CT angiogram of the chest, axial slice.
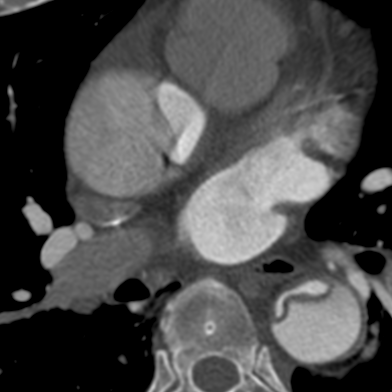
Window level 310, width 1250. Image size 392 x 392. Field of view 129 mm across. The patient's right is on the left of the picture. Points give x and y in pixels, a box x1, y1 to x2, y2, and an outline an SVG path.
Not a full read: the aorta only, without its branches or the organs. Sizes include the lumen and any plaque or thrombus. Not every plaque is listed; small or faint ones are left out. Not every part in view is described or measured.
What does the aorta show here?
Proximal ascending aorta outline M113 69L137 71L157 85L174 87L185 94L199 112L201 137L193 155L148 190H100L86 182L72 164L70 122L78 98L95 77Z: dissected, with a true and a false lumen, diameter about 42 mm. True lumen: (x=179, y=110), along the left wall. False lumen: outline M113 69H129L147 77L155 85L150 90L155 94L159 115L169 120V125L181 135V141L175 144L174 150L168 151L169 156L163 163L170 174L148 190H100L86 182L72 164L70 122L78 98L95 77Z, near 330 HU.
Descending thoracic aorta outline M320 277L351 283L356 288L362 312L360 338L345 357L323 363H302L294 359L271 332L273 304L284 291L306 279Z: dissection, with two lumens, measuring 31 by 28 mm. True lumen: outline M320 277L333 280L328 292L314 300L292 296L282 304V316L273 317V304L284 291L306 279Z, on the right anterior side, about 580 HU. False lumen: (x=320, y=330), near 510 HU.
The ascending aorta is involved: Stanford type A.